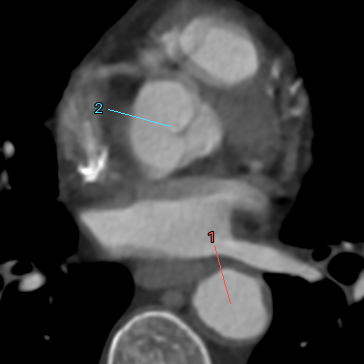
CT angiogram of the chest, axial slice.
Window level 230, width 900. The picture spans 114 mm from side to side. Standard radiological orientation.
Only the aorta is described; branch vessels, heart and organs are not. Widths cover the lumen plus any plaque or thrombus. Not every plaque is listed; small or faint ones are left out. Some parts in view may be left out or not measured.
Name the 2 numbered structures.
1. Patent lumen of the descending aorta.
2. Patent lumen of the proximal ascending aorta.
No aneurysm, dissection or stenosis here. Atherosclerosis, with non-calcified plaque or thrombus.